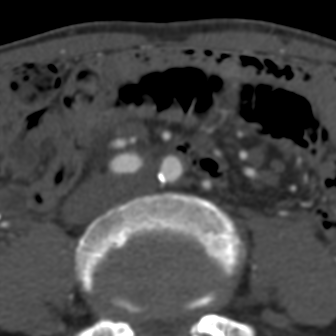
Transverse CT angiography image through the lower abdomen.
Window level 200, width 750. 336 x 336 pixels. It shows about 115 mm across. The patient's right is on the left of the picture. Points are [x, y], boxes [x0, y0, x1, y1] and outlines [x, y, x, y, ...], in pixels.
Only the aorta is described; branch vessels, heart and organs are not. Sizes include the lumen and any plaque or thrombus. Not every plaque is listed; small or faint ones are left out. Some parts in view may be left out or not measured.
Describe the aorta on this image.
Left iliac artery: [170, 169]
- finding: no dissection or stenosis seen